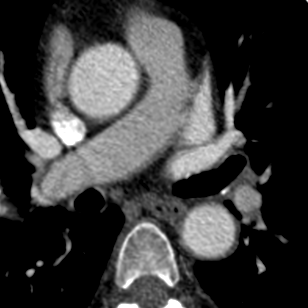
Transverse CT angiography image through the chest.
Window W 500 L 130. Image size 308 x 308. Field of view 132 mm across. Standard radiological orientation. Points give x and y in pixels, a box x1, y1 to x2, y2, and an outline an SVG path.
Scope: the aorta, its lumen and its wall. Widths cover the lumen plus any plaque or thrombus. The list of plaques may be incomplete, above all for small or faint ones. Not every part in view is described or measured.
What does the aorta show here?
Ascending aorta x1=70 y1=45 x2=136 y2=116: not aneurysmal, dissected or narrowed, diameter about 30 mm.
Descending aorta x1=179 y1=206 x2=233 y2=255: no aneurysm, dissection or stenosis, measuring 24 by 21 mm.